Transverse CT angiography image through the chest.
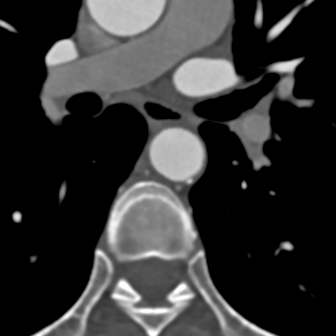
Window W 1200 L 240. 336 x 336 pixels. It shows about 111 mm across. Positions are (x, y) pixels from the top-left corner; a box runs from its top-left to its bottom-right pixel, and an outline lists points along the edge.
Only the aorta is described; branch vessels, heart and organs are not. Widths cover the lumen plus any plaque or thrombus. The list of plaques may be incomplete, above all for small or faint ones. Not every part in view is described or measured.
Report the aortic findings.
Descending aorta (152, 130)-(201, 178): single lumen, without aneurysm or stenosis, measuring 17 by 16 mm.